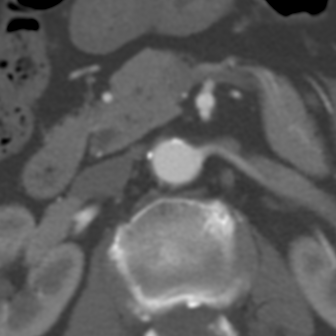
CT angiogram of the abdomen, axial slice.
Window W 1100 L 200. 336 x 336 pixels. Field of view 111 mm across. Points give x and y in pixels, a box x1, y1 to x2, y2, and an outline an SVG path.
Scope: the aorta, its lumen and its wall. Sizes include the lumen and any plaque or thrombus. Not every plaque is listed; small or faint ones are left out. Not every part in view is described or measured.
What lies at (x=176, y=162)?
Patent lumen of the abdominal aorta.
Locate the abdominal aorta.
x1=147 y1=134 x2=201 y2=186.
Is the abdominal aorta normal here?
No aneurysm, dissection or stenosis.
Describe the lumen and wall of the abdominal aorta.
Patent lumen: near 420 HU.
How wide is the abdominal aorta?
18 x 16 mm.